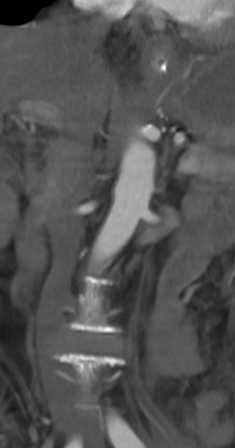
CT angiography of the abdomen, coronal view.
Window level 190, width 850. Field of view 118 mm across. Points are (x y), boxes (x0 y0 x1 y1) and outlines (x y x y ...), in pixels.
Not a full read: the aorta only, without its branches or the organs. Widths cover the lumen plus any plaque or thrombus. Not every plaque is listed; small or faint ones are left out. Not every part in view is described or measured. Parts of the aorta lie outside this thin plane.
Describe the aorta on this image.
Abdominal aorta outline (138 133 144 134 139 138 153 155 152 189 149 193 147 208 125 241 110 255 100 257 99 253 95 252 96 243 116 200 116 187 122 173 124 155): single lumen, without aneurysm or stenosis, greatest width here about 17 mm.